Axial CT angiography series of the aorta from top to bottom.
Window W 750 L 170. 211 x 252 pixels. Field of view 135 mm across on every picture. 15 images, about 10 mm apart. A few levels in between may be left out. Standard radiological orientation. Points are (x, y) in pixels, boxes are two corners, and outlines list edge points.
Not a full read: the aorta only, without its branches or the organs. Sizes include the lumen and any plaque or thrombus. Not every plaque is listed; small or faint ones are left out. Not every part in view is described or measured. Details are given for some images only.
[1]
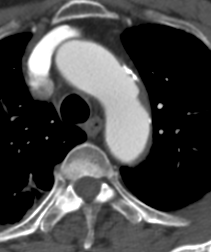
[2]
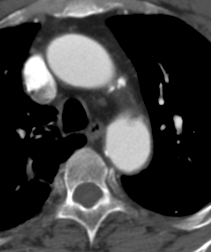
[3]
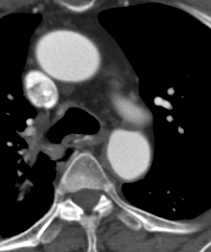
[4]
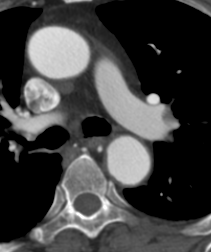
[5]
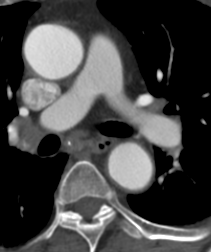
Image 5. Ascending aorta (24, 24)-(83, 81): borderline calibre; not dissected or narrowed, measuring 39 by 36 mm. Descending thoracic aorta (106, 142)-(154, 191): mildly dilated, about 32 mm across.
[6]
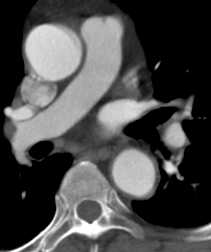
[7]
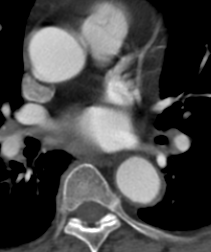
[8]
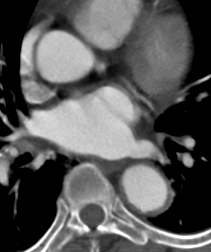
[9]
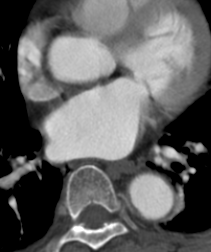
Image 6. Ascending aorta (25, 26)-(81, 82): borderline in width, below aneurysm size; no dissection or stenosis, diameter about 37 mm. Descending thoracic aorta (110, 146)-(158, 198): wider than usual, about 33 mm across.
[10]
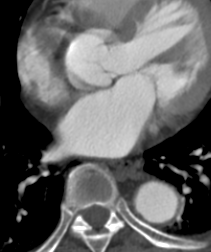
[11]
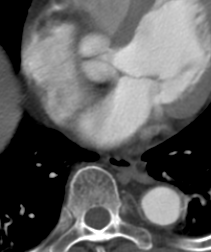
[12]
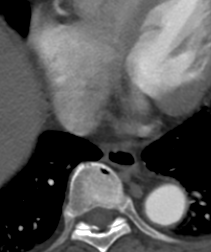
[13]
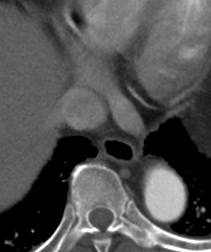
Image 12. Descending thoracic aorta (142, 183)-(186, 226): single lumen, without aneurysm or stenosis, diameter about 29 mm.
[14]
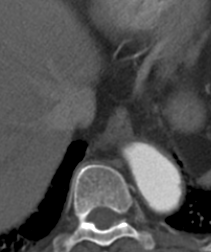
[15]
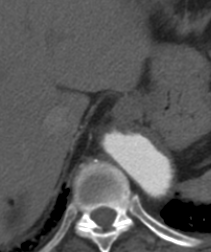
Image 15. Descending thoracic aorta (100, 123)-(176, 199): not aneurysmal, dissected or narrowed, cut lengthwise, about 30 mm wide. Patent lumen: (143, 162). Non-calcified wall material: (156, 140).
Impression:
Mild dilatation of the descending thoracic aorta, seen from images 2 to 9. Borderline calibre of the ascending aorta, seen from images 4 to 8. No dissection or stenosis on these images. Calcified and non-calcified wall material.